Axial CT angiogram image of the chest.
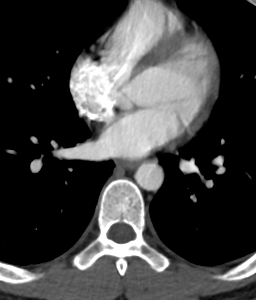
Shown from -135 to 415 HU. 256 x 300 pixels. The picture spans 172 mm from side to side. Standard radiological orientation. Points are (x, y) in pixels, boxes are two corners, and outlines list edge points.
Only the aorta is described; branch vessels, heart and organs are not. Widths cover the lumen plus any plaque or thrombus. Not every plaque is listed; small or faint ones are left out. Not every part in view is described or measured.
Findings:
Descending thoracic aorta (136, 163)-(161, 189): normal, about 18 mm across.
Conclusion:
Normal aorta here.